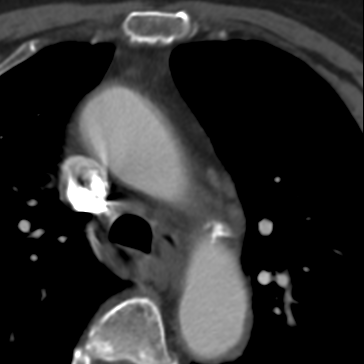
Axial CT angiogram image of the chest.
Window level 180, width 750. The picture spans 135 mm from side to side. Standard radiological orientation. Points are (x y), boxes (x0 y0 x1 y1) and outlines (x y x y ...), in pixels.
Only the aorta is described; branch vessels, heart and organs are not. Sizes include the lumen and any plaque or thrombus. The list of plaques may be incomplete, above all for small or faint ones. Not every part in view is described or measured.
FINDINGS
Ascending aorta (84 88 183 197): no aneurysm, dissection or stenosis, cut lengthwise, about 26 mm wide. Patent lumen: about 280 HU.
Descending aorta (173 238 253 363): single lumen, without aneurysm or stenosis, partly outside the picture. Patent lumen: outline (207 238 211 245 220 245 229 254 240 287 244 290 245 304 239 337 226 350 213 356 200 354 187 344 180 321 180 306 193 256). Non-calcified wall material: (237 348), along the posterior wall.
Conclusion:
No aneurysm, dissection or stenosis here. Atherosclerosis, with non-calcified plaque or thrombus.